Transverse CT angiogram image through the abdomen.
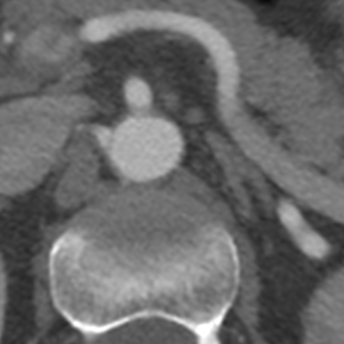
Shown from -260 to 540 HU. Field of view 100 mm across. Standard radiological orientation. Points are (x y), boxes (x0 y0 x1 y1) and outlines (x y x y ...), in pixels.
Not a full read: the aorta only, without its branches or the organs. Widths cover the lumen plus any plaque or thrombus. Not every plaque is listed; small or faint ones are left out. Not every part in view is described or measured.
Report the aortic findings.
[{"segment": "abdominal aorta", "location": "(105 119 178 178)", "finding": "not aneurysmal, dissected or narrowed", "size": "measuring 21 by 18 mm"}]